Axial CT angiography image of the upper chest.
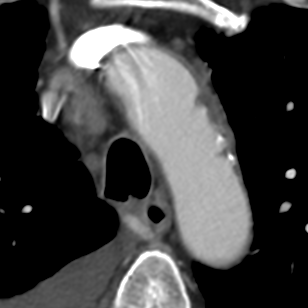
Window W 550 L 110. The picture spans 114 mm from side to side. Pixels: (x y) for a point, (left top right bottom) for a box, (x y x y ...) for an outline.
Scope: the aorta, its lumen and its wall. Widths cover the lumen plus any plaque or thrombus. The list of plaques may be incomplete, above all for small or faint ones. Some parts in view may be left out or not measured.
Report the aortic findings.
[{"segment": "aortic arch", "location": "outline (131 40 141 40 169 55 190 75 196 84 194 104 205 111 210 127 225 138 225 149 234 156 232 173 245 196 248 227 233 258 208 261 188 247 161 160 128 116 125 99 99 77 99 70 112 59 112 50)", "finding": "single lumen, without aneurysm or stenosis", "size": "cut lengthwise, about 26 mm wide", "wall calcification": "(219 138); (230 157)"}]